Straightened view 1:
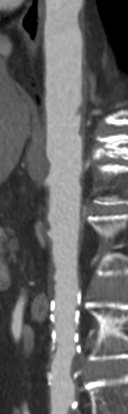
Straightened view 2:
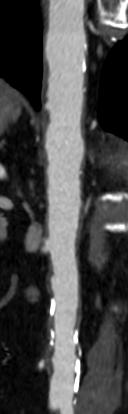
CT angiography: the aorta straightened along its center line, two perpendicular views.
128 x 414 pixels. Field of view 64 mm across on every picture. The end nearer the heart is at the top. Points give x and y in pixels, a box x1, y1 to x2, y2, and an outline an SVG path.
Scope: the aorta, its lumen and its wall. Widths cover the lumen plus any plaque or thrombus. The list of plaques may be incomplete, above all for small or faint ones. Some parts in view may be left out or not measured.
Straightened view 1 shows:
[{"segment": "aorta from the descending thoracic part to the abdominal part", "location": "x1=42 y1=0 x2=86 y2=413", "finding": "not aneurysmal, dissected or narrowed", "size": "up to about 22 mm wide on this picture", "non-calcified plaque or thrombus": "(x=51, y=292); (x=76, y=363); (x=84, y=72)", "wall calcification": "(x=50, y=376); (x=52, y=305); (x=53, y=335); (x=76, y=338); (x=77, y=314); (x=79, y=296)"}]
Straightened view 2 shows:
[{"segment": "aorta from the descending thoracic part to the abdominal part", "location": "x1=41 y1=0 x2=88 y2=413", "finding": "not aneurysmal, dissected or narrowed", "size": "up to about 22 mm wide on this picture", "non-calcified plaque or thrombus": "(x=45, y=3); (x=50, y=352)", "wall calcification": "(x=52, y=308); (x=76, y=386); (x=84, y=67)"}]
Conclusion:
No aneurysm, dissection or stenosis here. Atherosclerosis, with calcified plaque and non-calcified plaque or thrombus.